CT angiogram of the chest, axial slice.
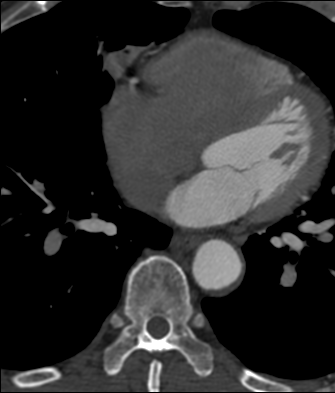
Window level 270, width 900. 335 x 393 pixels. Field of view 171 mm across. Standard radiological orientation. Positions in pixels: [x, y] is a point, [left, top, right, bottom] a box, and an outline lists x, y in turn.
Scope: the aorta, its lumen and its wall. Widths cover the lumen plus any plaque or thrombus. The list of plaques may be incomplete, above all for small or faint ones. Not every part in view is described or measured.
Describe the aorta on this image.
[{"segment": "descending thoracic aorta", "location": "[195, 241, 243, 294]", "finding": "not aneurysmal, dissected or narrowed", "size": "27 x 24 mm", "non-calcified plaque or thrombus": "outline [238, 273, 241, 276, 232, 289, 217, 294, 206, 291, 210, 287, 225, 286, 232, 282], along the posterior wall"}]